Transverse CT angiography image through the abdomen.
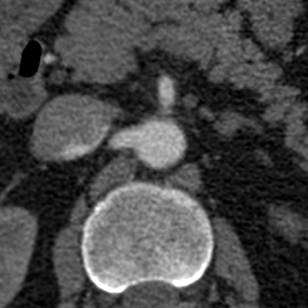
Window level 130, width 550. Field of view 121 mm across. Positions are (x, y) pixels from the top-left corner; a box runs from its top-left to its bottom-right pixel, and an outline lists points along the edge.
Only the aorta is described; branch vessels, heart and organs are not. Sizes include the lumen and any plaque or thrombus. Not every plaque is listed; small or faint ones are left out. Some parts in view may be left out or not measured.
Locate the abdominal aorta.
Outline (147, 122) (170, 122) (181, 133) (183, 150) (174, 161) (164, 166) (152, 166) (133, 145) (126, 142) (126, 135) (132, 129) (139, 129).
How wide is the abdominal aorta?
Short axis about 17 mm (oblique cut).
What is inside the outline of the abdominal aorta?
Lumen: about 220 HU.
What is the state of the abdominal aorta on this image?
Normal.